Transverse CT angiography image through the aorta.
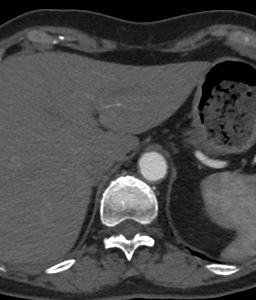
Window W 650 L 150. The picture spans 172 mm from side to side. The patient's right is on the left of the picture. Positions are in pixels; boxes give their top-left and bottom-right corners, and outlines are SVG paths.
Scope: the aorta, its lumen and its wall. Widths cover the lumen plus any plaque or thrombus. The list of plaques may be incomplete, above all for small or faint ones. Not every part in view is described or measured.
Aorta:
Aorta x1=140 y1=153 x2=165 y2=179: single lumen, without aneurysm or stenosis, diameter about 18 mm. Contrast-filled lumen: near 300 HU.
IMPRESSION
No aneurysm, dissection or stenosis here.